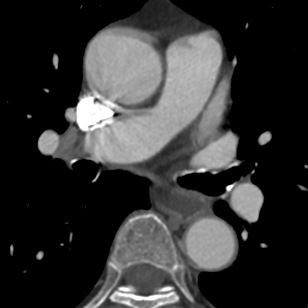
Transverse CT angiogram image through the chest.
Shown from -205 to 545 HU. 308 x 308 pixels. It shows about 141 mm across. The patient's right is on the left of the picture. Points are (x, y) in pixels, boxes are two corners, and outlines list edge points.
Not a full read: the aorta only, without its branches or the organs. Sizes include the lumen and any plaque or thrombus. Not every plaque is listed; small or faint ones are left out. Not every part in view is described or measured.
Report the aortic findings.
[{"segment": "proximal ascending aorta", "location": "outline (116, 30) (133, 30) (147, 34) (152, 37) (159, 49) (161, 64) (159, 83) (147, 96) (137, 102) (124, 102) (102, 92) (90, 83) (87, 75) (86, 59) (91, 42) (102, 33)", "finding": "slightly wide (borderline), with no dissection or stenosis", "size": "36 x 33 mm", "patent lumen": "near 280 HU"},
{"segment": "descending thoracic aorta", "location": "outline (203, 218) (220, 221) (231, 232) (234, 242) (231, 256) (217, 267) (200, 266) (188, 254) (186, 247) (188, 231)", "finding": "no aneurysm, dissection or stenosis", "size": "about 22 mm across"}]